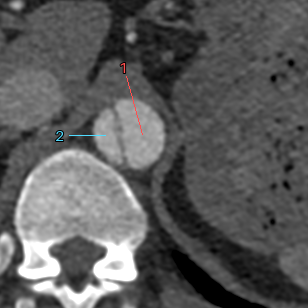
CT angiogram of the aorta, axial slice.
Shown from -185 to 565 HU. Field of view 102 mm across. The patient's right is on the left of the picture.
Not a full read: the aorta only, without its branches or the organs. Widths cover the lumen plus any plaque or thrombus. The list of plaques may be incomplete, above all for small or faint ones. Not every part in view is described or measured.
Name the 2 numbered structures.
1. False lumen of the aorta.
2. True lumen of the aorta.
Dissection of the aorta.